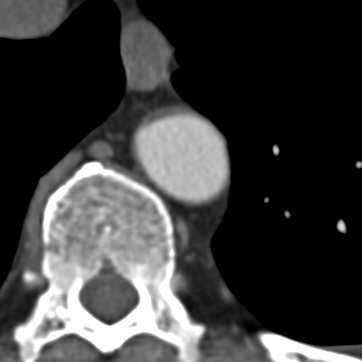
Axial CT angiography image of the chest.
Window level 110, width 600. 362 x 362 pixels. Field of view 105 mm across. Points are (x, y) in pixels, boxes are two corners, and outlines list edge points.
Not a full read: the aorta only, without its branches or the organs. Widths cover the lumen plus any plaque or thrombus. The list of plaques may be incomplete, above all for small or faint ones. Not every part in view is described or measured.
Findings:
Descending thoracic aorta (136, 110)-(225, 199): not aneurysmal, dissected or narrowed, short axis about 23 mm (oblique cut). Lumen: near 240 HU.
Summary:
No aneurysm, dissection or stenosis here.